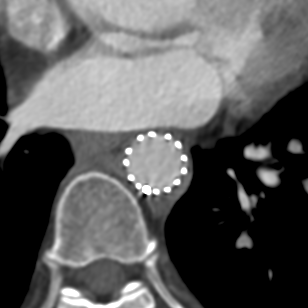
CT angiography of the chest, axial slice.
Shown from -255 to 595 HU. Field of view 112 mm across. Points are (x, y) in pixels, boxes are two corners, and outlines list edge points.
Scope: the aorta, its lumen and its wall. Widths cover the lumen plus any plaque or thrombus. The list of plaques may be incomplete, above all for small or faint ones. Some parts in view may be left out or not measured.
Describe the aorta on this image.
Descending thoracic aorta (126, 134)-(190, 211): single lumen, without aneurysm or stenosis, 28 x 22 mm. Patent lumen: (156, 163), along the right anterior wall, near 320 HU. Non-calcified wall material: (162, 202), on the posterior side, about 30 HU. Bright stent struts ring the lumen.